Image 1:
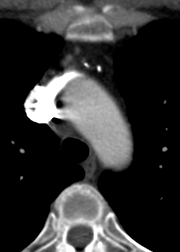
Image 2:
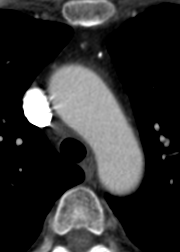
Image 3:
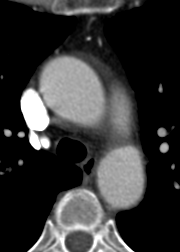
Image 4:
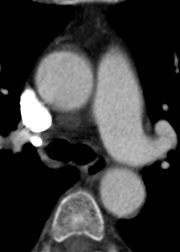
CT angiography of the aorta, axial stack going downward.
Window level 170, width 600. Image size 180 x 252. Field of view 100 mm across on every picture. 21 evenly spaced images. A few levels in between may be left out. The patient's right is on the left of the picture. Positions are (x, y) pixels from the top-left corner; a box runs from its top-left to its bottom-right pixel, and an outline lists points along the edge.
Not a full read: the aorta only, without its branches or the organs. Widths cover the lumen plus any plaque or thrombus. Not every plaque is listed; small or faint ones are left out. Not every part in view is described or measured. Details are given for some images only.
Image 1. Aortic arch outline (70, 77) (93, 81) (117, 107) (131, 143) (129, 157) (123, 164) (119, 166) (106, 165) (98, 156) (90, 141) (68, 118) (63, 84): no aneurysm, dissection or stenosis, seen along its length, about 25 mm in width.
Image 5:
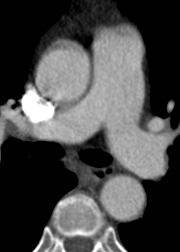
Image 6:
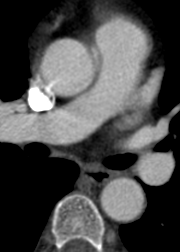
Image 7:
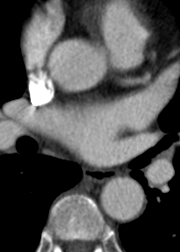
Image 7. Ascending aorta (48, 40)-(106, 90): unremarkable, short axis about 28 mm (oblique cut). Descending aorta (102, 178)-(143, 219): normal, measuring 24 by 23 mm.
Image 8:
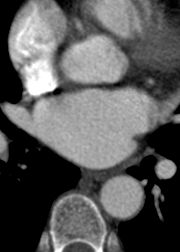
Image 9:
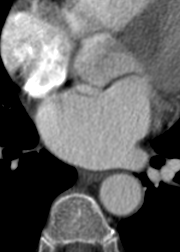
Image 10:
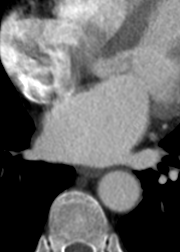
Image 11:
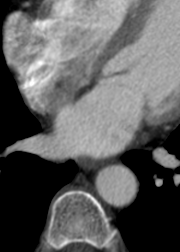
Image 11. Descending aorta (97, 166)-(135, 204): normal, measuring 23 by 21 mm.
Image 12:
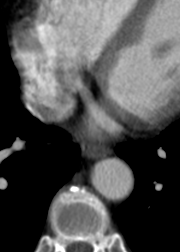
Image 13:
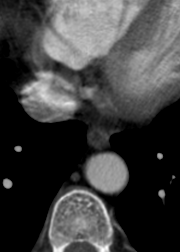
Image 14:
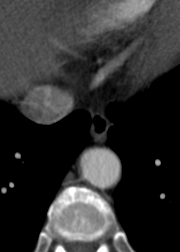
Image 12. Descending aorta (92, 159)-(131, 198): unremarkable, measuring 23 by 21 mm.
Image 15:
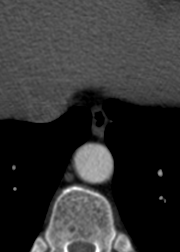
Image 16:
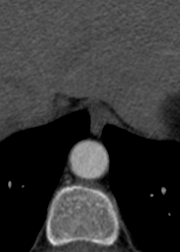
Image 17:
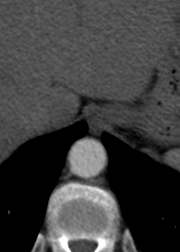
Image 16. Descending aorta (71, 142)-(107, 177): normal, measuring 21 by 20 mm.
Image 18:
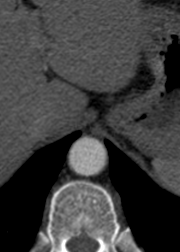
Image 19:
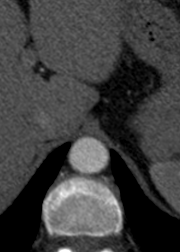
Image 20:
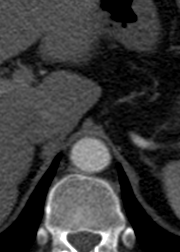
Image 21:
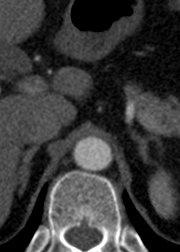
Image 19. Aorta (71, 138)-(106, 172): normal, 20 x 20 mm.
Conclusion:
No aneurysm, dissection or stenosis on these images.